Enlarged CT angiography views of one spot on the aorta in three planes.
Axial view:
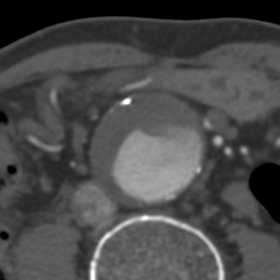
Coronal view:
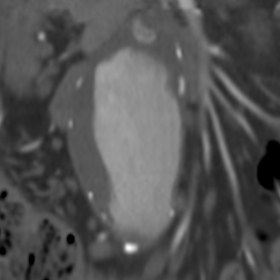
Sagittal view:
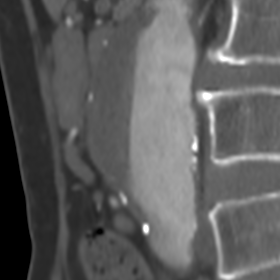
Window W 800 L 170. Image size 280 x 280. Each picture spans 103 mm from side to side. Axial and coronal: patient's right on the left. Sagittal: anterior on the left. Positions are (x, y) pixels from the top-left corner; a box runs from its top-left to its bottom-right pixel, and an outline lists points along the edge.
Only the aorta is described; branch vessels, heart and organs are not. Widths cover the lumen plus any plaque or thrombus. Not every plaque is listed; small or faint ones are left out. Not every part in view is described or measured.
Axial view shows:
Abdominal aorta (94, 95)-(210, 203): aneurysm, diameter about 42 mm. Lumen: outline (136, 132) (148, 137) (177, 140) (182, 144) (194, 136) (194, 143) (199, 144) (199, 159) (190, 180) (175, 192) (151, 201) (126, 192) (113, 174) (114, 163) (120, 148), on the posterior side, about 250 HU. Non-calcified wall material: (162, 117), along the anterior wall; (195, 179), on the left posterior side. Wall calcification: (126, 101), on the right anterior side.
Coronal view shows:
Abdominal aorta (66, 12)-(188, 259): aneurysmal dilatation, greatest width here about 40 mm. Lumen: (135, 130). Non-calcified wall material: (155, 39); (181, 165).
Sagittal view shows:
Abdominal aorta (83, 0)-(204, 243): aneurysmal, up to about 40 mm wide on this picture. Lumen: (162, 129). Non-calcified wall material: (111, 115); (192, 16). Wall calcification: (146, 231); (194, 146).
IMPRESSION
Aneurysm of the abdominal aorta. Calcified and non-calcified wall material.